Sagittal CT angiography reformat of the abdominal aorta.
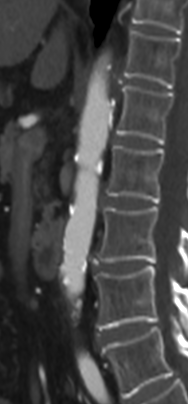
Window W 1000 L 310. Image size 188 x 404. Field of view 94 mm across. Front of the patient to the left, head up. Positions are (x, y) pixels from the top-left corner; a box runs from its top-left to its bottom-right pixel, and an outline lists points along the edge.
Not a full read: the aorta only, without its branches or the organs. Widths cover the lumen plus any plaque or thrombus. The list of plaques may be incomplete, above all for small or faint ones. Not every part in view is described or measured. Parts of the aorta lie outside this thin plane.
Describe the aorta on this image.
Aorta from the diaphragm to the abdominal part outline (100, 61) (109, 63) (112, 71) (116, 107) (100, 156) (103, 165) (97, 177) (84, 286) (76, 296) (78, 307) (71, 307) (73, 301) (61, 285) (63, 273) (58, 269) (67, 209) (72, 205) (79, 170) (73, 160) (79, 141) (72, 132) (81, 124) (91, 77): no aneurysm, dissection or stenosis, only partly in this plane. Non-calcified plaque or thrombus: outline (107, 71) (113, 74) (113, 97) (111, 99) (108, 98) (106, 84). Wall calcification: (66, 281); (72, 211); (83, 268); (99, 168); (110, 117).